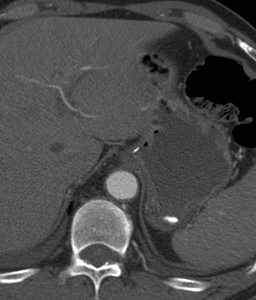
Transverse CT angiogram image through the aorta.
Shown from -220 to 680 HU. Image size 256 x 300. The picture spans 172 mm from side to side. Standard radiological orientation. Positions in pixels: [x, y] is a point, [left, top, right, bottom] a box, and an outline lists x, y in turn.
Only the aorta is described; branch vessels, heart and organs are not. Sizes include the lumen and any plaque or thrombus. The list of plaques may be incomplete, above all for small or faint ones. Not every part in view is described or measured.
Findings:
Aorta outline [116, 172, 127, 172, 135, 178, 136, 189, 131, 197, 117, 198, 107, 189, 107, 179]: single lumen, without aneurysm or stenosis, about 19 mm across.
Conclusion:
No aneurysm, dissection or stenosis here.